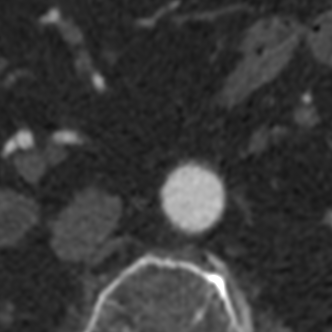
Axial CT angiogram image of the abdomen.
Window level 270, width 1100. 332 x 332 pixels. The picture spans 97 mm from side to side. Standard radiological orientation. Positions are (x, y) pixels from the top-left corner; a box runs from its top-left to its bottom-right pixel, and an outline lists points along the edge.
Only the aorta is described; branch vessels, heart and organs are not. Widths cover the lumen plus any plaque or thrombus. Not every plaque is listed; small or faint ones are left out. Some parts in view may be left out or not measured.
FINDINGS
Abdominal aorta outline (185, 165) (197, 165) (210, 172) (223, 189) (223, 207) (218, 217) (199, 231) (183, 229) (164, 210) (164, 186): not aneurysmal, dissected or narrowed, measuring 19 by 18 mm.
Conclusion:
No aneurysm, dissection or stenosis here.